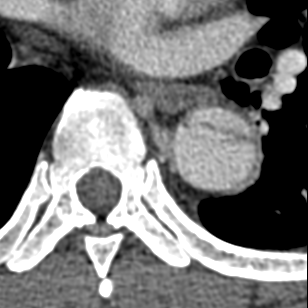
CT angiogram of the chest, axial slice.
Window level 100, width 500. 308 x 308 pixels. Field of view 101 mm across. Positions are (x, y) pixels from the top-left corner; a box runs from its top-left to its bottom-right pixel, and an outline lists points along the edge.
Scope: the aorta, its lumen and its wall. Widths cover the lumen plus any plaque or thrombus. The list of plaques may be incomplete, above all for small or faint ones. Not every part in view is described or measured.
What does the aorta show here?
Descending aorta (172, 109)-(254, 189): dissection, 28 x 27 mm. True lumen: (221, 119), along the anterior wall. False lumen: outline (180, 127) (223, 135) (225, 141) (252, 143) (254, 162) (248, 174) (229, 189) (205, 189) (187, 181) (176, 166) (172, 148), about 200 HU.